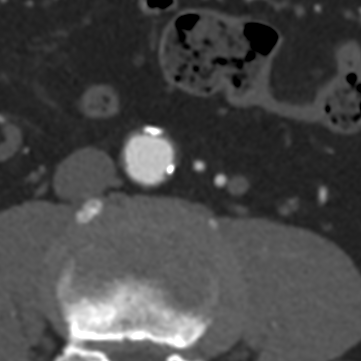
Axial CT angiogram image of the abdomen.
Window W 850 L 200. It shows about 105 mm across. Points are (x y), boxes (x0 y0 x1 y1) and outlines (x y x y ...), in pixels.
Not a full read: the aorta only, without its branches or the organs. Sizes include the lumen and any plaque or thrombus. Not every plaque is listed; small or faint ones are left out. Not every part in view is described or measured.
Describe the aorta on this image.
Abdominal aorta: (126 126 171 180)
- finding: not aneurysmal, dissected or narrowed
- size: measuring 16 by 13 mm
- patent lumen: near 410 HU
- wall calcification: (153 131), on the anterior side; (170 169), on the left posterior side